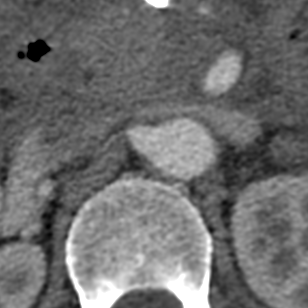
CT angiography of the abdomen, axial slice.
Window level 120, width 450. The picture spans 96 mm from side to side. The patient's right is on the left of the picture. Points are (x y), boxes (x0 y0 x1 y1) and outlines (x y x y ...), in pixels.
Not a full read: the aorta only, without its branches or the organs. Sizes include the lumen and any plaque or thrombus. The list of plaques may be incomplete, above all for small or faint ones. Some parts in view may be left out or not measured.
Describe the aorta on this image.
Abdominal aorta outline (175 118 199 122 215 142 215 157 208 168 190 179 167 179 143 153 147 133): not aneurysmal, dissected or narrowed, 22 x 19 mm.